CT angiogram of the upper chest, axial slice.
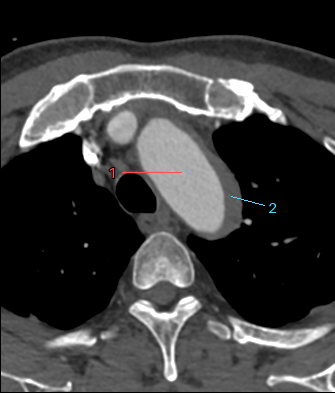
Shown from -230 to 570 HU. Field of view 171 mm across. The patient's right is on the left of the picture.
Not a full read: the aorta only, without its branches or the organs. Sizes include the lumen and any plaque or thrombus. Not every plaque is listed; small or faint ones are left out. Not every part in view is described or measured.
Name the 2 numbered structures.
1. Contrast-filled lumen of the aortic arch.
2. Non-calcified plaque or thrombus in the aortic arch.
Mild dilatation of the aortic arch. Non-calcified plaque or thrombus.